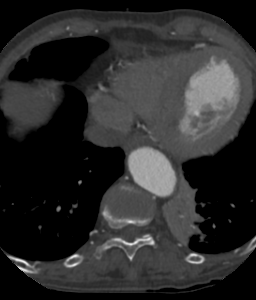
Transverse CT angiography image through the aorta.
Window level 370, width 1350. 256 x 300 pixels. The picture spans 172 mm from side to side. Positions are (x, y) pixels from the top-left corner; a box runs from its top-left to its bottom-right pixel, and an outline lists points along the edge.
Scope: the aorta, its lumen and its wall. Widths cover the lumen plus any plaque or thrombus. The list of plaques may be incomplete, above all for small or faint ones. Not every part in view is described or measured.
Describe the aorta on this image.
Aorta: outline (141, 148) (151, 148) (162, 154) (168, 161) (175, 177) (172, 191) (169, 194) (158, 195) (141, 186) (134, 179) (129, 169) (129, 156) (134, 151)
- finding: single lumen, without aneurysm or stenosis
- size: short axis about 25 mm (oblique cut)
- patent lumen: about 560 HU